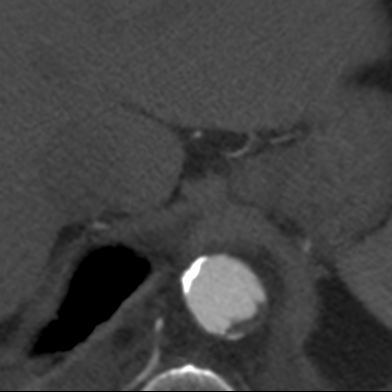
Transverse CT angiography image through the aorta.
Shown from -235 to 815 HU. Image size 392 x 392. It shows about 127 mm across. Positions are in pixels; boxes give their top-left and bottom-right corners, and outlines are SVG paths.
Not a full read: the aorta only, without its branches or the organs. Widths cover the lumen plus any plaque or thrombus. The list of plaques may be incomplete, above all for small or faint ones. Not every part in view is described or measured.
Aorta:
Aorta x1=181 y1=255 x2=269 y2=339: thickened wall, lumen only mildly narrowed, measuring 31 by 25 mm. Lumen: outline M223 259H235L247 268L256 278L263 299L254 304L250 316L233 319L228 327L214 333L197 320L188 301L195 296V285L203 283L206 268L214 260Z, 65% of the cross-section, near 420 HU. Non-calcified plaque or thrombus: outline M265 298L269 299V310L256 331L246 337L228 332L233 320L250 317L255 312V304Z, along the left posterior wall. Wall calcification: (x=194, y=270), on the right anterior side.
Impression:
Wall thickening (plaque or thrombus) of the aorta. Calcified plaque.